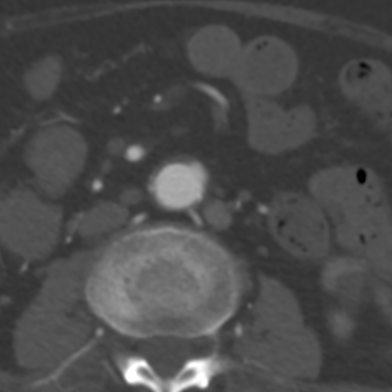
Axial CT angiogram image of the abdomen.
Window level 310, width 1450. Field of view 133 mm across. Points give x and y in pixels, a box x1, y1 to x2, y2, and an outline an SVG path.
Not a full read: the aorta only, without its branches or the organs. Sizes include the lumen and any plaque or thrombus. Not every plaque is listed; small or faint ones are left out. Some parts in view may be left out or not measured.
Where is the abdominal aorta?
Outline M173 155H185L197 161L205 173L204 197L187 208H168L149 189L151 175Z.
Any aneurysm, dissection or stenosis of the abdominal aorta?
Not aneurysmal, dissected or narrowed.
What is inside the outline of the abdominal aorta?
Contrast-filled lumen: outline M169 163H185L191 171L197 166L204 170V189L194 195V203L187 208H168L155 195V188L161 185L157 173Z.
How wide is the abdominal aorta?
Measuring 19 by 18 mm.